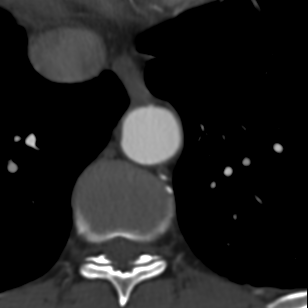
CT angiogram of the aorta, axial slice.
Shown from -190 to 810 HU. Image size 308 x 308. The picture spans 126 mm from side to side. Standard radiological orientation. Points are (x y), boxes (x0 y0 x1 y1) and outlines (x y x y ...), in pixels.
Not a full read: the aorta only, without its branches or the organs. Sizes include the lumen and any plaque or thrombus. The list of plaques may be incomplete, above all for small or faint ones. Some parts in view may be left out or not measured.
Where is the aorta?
(115 101 181 165).
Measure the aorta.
Diameter about 27 mm.
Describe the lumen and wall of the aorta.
Patent lumen: near 490 HU. Non-calcified wall material: (118 133), on the right side, near 30 HU.
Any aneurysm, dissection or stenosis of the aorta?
Single lumen, without aneurysm or stenosis.